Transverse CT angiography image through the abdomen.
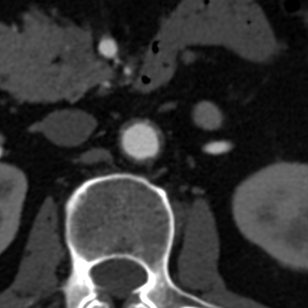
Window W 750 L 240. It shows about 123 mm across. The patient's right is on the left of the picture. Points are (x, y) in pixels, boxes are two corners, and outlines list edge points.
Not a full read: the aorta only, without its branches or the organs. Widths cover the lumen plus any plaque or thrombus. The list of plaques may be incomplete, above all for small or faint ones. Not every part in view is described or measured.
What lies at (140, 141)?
Lumen of the abdominal aorta.
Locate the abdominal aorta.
Outline (134, 124) (146, 124) (156, 132) (158, 149) (153, 156) (134, 158) (122, 146) (122, 134).
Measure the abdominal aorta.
15 x 14 mm.
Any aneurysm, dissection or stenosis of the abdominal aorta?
No aneurysm, dissection or stenosis.
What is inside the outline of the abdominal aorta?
Lumen: near 370 HU.